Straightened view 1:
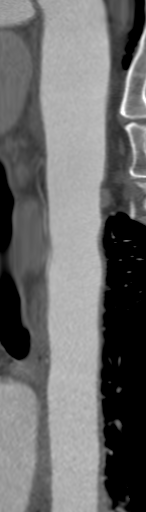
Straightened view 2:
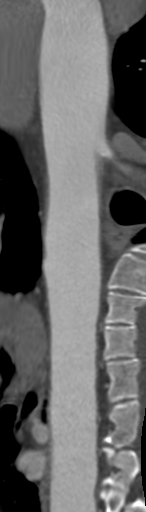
CT angiography: the aorta straightened along its center line, two perpendicular views.
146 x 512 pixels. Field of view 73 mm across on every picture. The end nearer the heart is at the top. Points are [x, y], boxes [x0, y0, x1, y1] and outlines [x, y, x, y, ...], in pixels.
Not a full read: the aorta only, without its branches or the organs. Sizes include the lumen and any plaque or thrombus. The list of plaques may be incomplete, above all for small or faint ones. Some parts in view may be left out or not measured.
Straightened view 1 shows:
Aorta from the ascending part to the descending thoracic part [37, 0, 109, 511]: single lumen, without aneurysm or stenosis, up to about 34 mm wide on this picture.
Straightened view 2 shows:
Aorta from the ascending part to the descending thoracic part [39, 0, 111, 511]: no aneurysm, dissection or stenosis, greatest width here about 34 mm.
Summary:
No aneurysm, dissection or stenosis here.